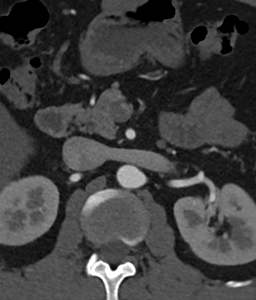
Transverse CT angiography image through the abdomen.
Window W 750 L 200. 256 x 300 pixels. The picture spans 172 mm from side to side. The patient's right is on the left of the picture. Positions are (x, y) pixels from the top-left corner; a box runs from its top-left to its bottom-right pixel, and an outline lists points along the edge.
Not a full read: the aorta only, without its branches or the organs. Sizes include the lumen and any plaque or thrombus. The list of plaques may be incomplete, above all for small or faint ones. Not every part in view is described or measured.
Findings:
Abdominal aorta (117, 165)-(145, 187): not aneurysmal, dissected or narrowed, short axis about 15 mm (oblique cut). Lumen: near 330 HU.
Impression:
No aneurysm, dissection or stenosis here.